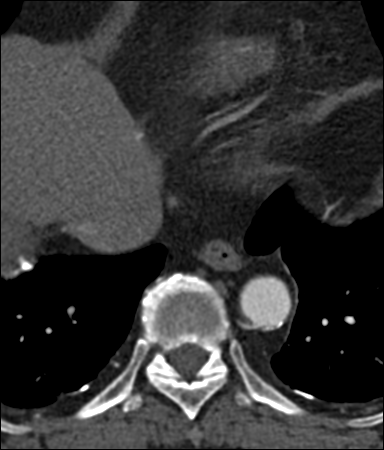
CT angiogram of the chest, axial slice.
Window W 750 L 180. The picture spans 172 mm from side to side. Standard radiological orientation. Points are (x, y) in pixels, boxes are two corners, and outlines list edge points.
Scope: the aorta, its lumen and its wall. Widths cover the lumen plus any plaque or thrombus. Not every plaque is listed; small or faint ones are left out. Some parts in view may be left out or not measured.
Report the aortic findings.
Descending aorta: (240, 272)-(297, 329)
- finding: single lumen, without aneurysm or stenosis
- size: about 26 mm across
- patent lumen: outline (261, 278) (274, 278) (280, 281) (290, 300) (287, 314) (272, 327) (266, 327) (264, 324) (254, 326) (254, 322) (242, 308) (243, 291) (252, 281), near 320 HU
- calcified plaque: (280, 323), on the posterior side